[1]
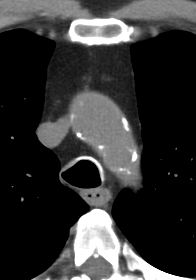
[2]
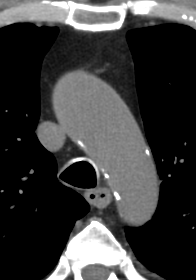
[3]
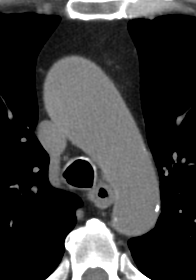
CT of the aorta, axial stack going downward.
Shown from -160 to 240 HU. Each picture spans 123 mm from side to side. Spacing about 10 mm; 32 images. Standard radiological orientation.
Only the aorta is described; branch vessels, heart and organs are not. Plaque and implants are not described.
Images 1 to 3: aortic arch.
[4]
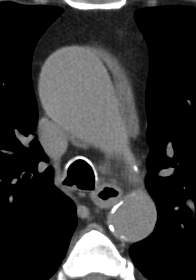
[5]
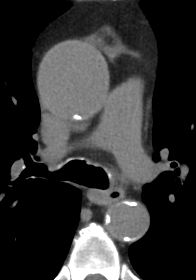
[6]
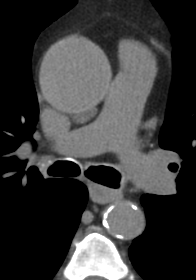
Images 4-6 pass through the ascending aorta, aortic arch and descending aorta.
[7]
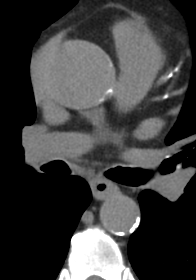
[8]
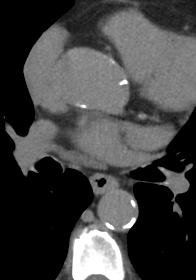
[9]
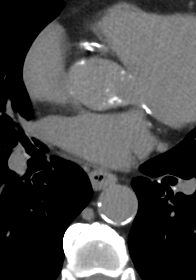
Images 7 to 9: ascending aorta and descending aorta.
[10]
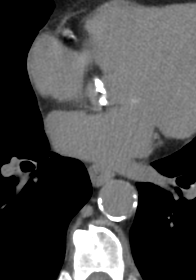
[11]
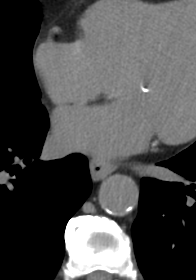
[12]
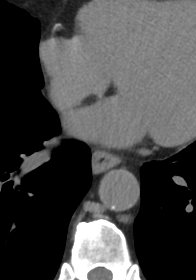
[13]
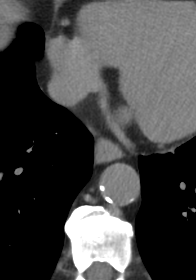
Images 10 to 13: proximal ascending aorta and descending aorta.
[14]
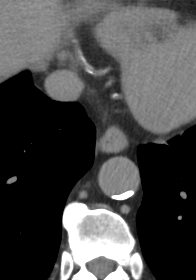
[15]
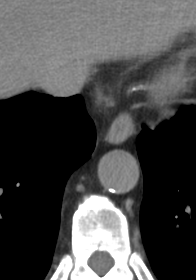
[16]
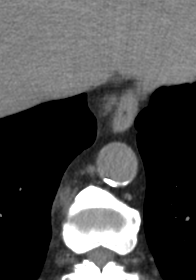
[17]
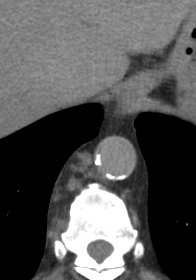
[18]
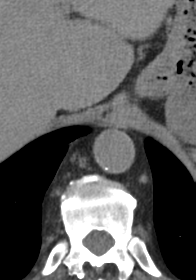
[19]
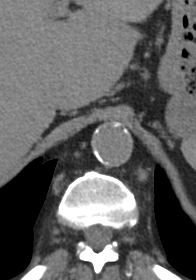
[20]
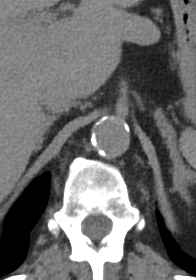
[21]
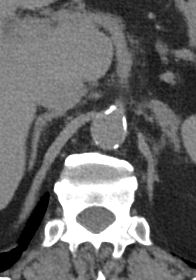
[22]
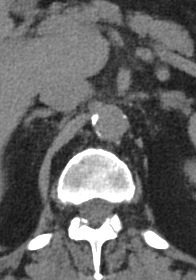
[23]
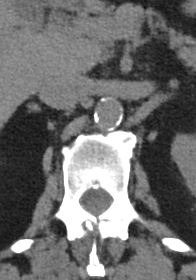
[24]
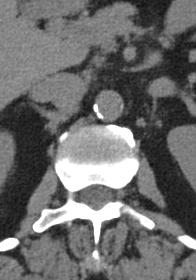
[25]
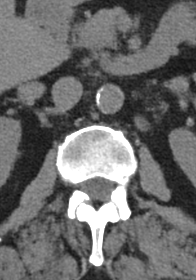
Images 23-25 pass through the abdominal aorta.
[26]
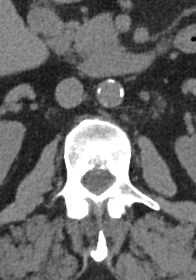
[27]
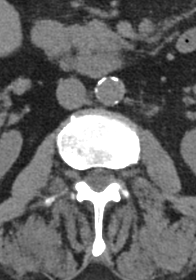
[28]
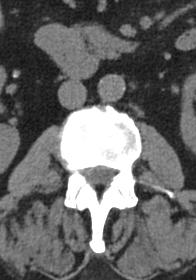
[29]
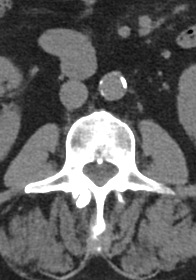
Images 26 to 29: abdominal aorta.
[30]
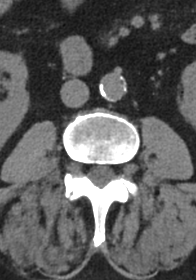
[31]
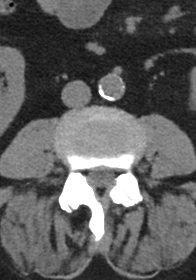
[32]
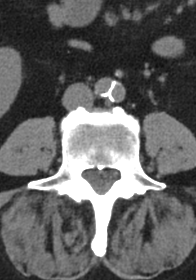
Images 30 to 32: abdominal aorta.
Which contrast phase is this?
No intravenous contrast. Attenuation in the aorta is near 50 HU.
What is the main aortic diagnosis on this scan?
No aortic aneurysm.